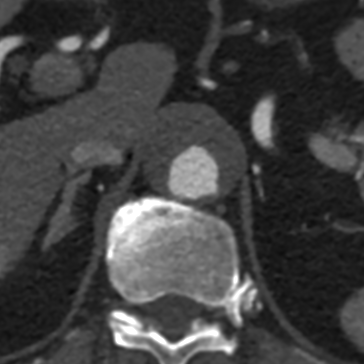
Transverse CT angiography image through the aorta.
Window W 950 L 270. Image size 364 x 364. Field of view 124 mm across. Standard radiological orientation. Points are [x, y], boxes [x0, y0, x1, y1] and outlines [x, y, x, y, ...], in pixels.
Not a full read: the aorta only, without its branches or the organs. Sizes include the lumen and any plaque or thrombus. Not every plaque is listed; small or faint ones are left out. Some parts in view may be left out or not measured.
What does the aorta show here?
Aorta: outline [183, 106, 215, 110, 239, 136, 239, 171, 233, 181, 211, 199, 183, 201, 171, 197, 147, 171, 145, 143, 149, 132, 165, 114]
- finding: non-enhancing wall thickening beside a narrowed lumen
- size: 33 x 33 mm
- lumen: outline [192, 146, 203, 147, 215, 161, 217, 191, 197, 197, 179, 197, 169, 187, 171, 165], on the posterior side, taking 25% of the vessel's area
- wall thickening: [187, 128], near 50 HU